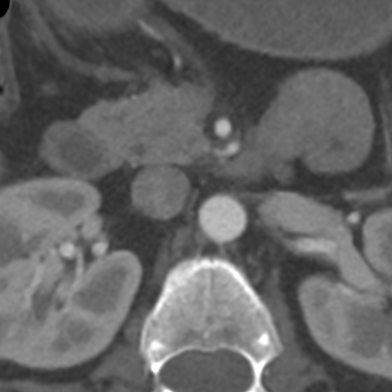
CT angiogram of the abdomen, axial slice.
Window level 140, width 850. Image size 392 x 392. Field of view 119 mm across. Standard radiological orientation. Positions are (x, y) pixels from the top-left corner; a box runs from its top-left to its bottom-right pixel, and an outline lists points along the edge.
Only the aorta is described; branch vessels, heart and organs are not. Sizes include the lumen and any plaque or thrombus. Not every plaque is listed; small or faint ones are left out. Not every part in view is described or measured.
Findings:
Abdominal aorta outline (214, 196) (234, 199) (245, 210) (245, 228) (229, 242) (213, 242) (200, 226) (200, 207): single lumen, without aneurysm or stenosis, diameter about 14 mm.
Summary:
No aneurysm, dissection or stenosis here.